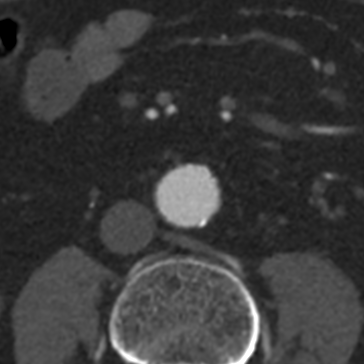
CT angiogram of the abdomen, axial slice.
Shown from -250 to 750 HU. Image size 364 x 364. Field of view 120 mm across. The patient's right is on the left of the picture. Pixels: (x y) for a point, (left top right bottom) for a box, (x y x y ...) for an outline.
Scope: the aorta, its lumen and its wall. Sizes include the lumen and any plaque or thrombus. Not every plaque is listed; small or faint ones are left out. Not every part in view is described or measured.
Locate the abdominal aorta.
Outline (187 163 203 165 218 180 220 207 204 225 177 225 169 221 156 204 158 184 171 171).
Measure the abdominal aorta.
Measuring 22 by 21 mm.
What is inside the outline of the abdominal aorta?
Lumen: about 410 HU. Calcified plaque: (203 222), along the left posterior wall.
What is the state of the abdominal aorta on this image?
No aneurysm, dissection or stenosis.